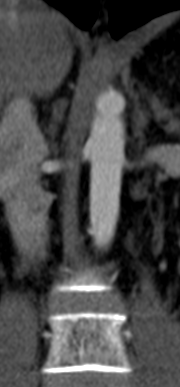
CT angiogram of the abdomen, coronal view.
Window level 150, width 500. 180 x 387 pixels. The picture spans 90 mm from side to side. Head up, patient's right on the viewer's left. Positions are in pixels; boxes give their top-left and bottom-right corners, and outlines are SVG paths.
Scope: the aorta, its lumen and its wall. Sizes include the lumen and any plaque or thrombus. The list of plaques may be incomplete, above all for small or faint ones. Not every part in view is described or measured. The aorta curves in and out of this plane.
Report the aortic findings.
Abdominal aorta: outline M105 92H116L123 100L122 110L118 114L122 125L123 163L119 170L118 206L113 230L106 243L98 244L92 233V161L88 158L85 147L92 135V127L98 110L96 105L98 99Z
- finding: normal
- size: up to about 18 mm wide on this picture